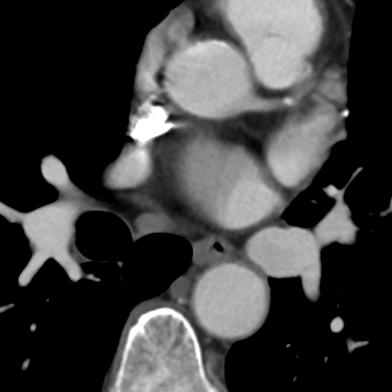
CT angiography of the chest, axial slice.
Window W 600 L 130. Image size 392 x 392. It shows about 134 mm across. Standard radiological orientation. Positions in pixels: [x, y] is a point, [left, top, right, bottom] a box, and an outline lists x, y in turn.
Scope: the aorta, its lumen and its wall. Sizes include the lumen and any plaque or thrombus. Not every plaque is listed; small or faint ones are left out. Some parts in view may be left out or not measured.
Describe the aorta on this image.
[{"segment": "ascending aorta", "location": "[165, 41, 247, 116]", "finding": "no aneurysm, dissection or stenosis", "size": "diameter about 27 mm"},
{"segment": "descending thoracic aorta", "location": "[195, 264, 268, 338]", "finding": "no aneurysm, dissection or stenosis", "size": "about 25 mm across"}]